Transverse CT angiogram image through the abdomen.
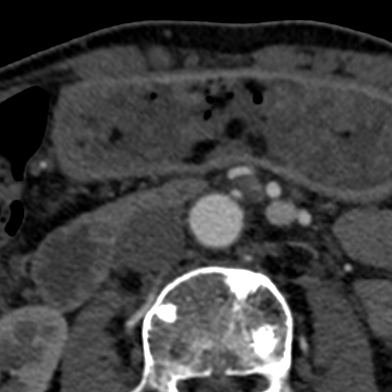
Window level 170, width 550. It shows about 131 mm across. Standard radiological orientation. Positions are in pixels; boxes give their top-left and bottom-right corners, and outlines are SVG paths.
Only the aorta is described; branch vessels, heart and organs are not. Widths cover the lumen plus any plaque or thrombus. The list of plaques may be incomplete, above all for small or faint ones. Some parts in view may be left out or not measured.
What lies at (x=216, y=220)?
Patent lumen of the abdominal aorta.
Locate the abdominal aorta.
Outline M206 197H225L239 211V230L227 244H206L192 228V209Z.
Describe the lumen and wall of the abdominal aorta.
Patent lumen: near 240 HU.
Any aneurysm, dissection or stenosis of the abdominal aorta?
Single lumen, without aneurysm or stenosis.
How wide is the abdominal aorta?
About 16 mm across.